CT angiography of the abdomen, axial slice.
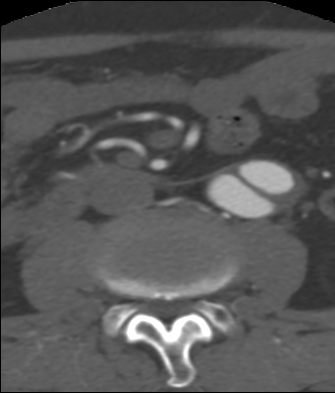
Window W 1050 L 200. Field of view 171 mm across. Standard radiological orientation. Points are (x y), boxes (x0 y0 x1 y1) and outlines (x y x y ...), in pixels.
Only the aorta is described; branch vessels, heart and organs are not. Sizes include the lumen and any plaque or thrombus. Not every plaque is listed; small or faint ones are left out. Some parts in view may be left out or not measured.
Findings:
Abdominal aorta (210 160 302 216): dissected, with a true and a false lumen, seen along its length, about 27 mm in width. True lumen: outline (223 174 237 178 265 198 273 206 271 211 260 216 243 216 218 205 210 196 210 186 217 177), about 400 HU. False lumen: outline (250 161 274 162 286 169 291 176 291 188 285 192 269 193 253 185 240 173 240 166), near 410 HU. Non-calcified wall material: outline (280 162 292 166 302 181 298 198 287 206 274 207 265 197 234 175 239 172 249 183 266 193 285 193 292 188 293 181 291 173 279 165).
Conclusion:
Dissection of the abdominal aorta.